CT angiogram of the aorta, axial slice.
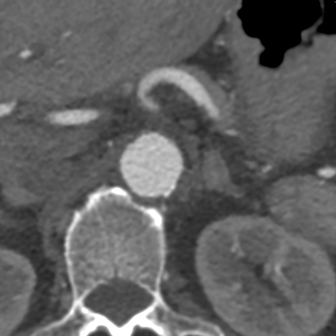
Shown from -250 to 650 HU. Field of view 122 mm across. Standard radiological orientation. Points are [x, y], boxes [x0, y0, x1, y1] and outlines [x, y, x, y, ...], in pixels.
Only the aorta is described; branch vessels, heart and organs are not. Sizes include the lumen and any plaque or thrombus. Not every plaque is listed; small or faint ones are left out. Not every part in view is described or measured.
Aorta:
Aorta [120, 134, 182, 196]: no aneurysm, dissection or stenosis, diameter about 23 mm.
Impression:
No aneurysm, dissection or stenosis here.